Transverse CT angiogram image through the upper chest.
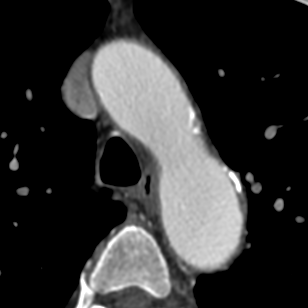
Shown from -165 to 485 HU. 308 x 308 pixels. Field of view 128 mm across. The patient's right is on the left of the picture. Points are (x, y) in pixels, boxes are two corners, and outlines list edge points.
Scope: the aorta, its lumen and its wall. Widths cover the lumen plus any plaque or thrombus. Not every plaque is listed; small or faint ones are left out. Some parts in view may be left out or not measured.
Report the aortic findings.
[{"segment": "aortic arch", "location": "outline (117, 40) (145, 46) (176, 74) (200, 124) (203, 145) (237, 175) (242, 233) (234, 253) (221, 267) (197, 269) (174, 251) (162, 225) (158, 161) (142, 142) (122, 130) (100, 103) (92, 81) (93, 58) (106, 43)", "finding": "no aneurysm, dissection or stenosis", "size": "cut lengthwise, about 33 mm wide", "calcified plaque": "(192, 115); (195, 130); (232, 175)"}]